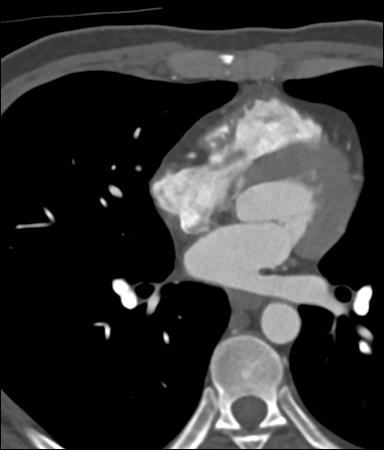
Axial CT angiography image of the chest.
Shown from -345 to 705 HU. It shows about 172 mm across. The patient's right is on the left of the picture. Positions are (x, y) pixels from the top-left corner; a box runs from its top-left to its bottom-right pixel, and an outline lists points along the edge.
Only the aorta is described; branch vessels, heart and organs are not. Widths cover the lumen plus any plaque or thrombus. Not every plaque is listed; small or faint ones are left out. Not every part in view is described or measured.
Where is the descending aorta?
(261, 303)-(299, 342).
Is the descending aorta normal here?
Unremarkable.
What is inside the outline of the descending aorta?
Patent lumen: near 380 HU.
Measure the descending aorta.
Measuring 18 by 17 mm.